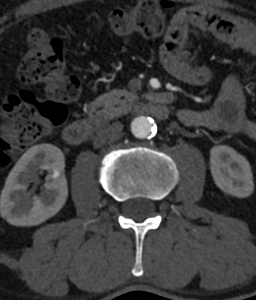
Transverse CT angiography image through the abdomen.
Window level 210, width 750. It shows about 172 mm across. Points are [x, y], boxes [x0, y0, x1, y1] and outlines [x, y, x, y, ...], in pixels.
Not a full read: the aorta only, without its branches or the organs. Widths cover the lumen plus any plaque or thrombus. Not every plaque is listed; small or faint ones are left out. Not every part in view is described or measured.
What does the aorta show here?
Abdominal aorta [132, 116, 156, 138]: not aneurysmal, dissected or narrowed, 18 x 15 mm. Contrast-filled lumen: [140, 127]. Wall calcification: [154, 131], on the left side.